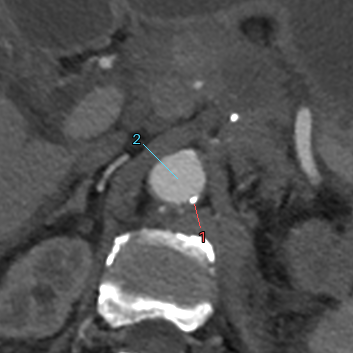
CT angiogram of the abdomen, axial slice.
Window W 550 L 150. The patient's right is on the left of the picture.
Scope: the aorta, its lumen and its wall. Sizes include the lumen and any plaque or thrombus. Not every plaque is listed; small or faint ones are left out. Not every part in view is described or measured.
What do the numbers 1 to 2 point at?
1. Calcified plaque in the abdominal aorta.
2. Lumen of the abdominal aorta.
No aneurysm, dissection or stenosis here. Atherosclerosis, with calcified plaque.